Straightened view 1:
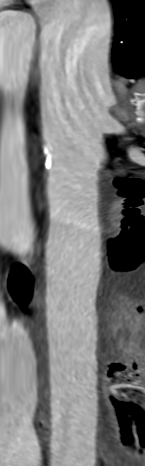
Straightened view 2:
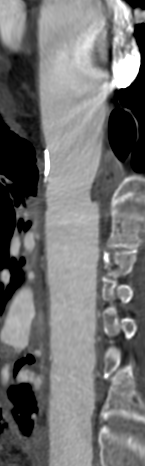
Straightened (curved planar) CT angiography reformats of the aorta in two planes at right angles.
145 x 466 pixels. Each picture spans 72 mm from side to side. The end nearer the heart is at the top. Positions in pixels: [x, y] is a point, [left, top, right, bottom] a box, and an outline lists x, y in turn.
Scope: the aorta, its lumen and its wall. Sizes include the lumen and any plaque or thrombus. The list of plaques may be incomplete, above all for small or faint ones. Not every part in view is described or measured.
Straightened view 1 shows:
Aorta from the ascending part to the descending thoracic part: [28, 0, 111, 465]
- finding: borderline calibre in the ascending part; not dissected or narrowed
- size: up to about 35 mm wide on this picture
- calcified plaque: [48, 163]
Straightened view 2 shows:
Aorta from the ascending part to the descending thoracic part: [38, 0, 111, 465]
- finding: borderline in width in the ascending part, below aneurysm size; no dissection or stenosis
- size: up to about 35 mm wide on this picture
- non-calcified plaque or thrombus: [94, 194]; [97, 345]
- calcified plaque: [47, 162]
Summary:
Borderline calibre of the ascending aorta. Atherosclerosis, with calcified plaque and non-calcified plaque or thrombus.